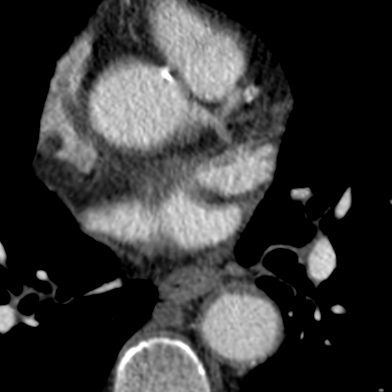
Axial CT angiography image of the chest.
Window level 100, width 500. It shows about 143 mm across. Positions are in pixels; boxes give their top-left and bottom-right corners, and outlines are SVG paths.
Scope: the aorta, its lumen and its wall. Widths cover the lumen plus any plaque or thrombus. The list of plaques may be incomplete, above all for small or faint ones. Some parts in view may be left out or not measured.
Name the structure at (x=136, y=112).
Contrast-filled lumen of the proximal ascending aorta.
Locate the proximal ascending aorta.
Outline M131 64L165 68L179 84L185 98L202 109V116L155 144L138 150L122 148L107 139L92 126L90 96L106 73Z.
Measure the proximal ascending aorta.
About 30 mm wide, cut at a slant.
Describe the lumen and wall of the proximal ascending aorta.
Contrast-filled lumen: near 220 HU.
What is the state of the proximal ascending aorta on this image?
No aneurysm, dissection or stenosis.
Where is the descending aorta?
Outline M233 285L251 287L263 294L275 307L281 323L279 341L270 356L247 367L228 365L216 358L204 344L199 330L201 311L208 298Z.
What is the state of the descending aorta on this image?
Not aneurysmal, dissected or narrowed.
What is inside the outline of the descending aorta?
Contrast-filled lumen: outline M224 294H247L260 298L268 302L277 315L272 346L262 356H256L252 361L229 358L213 349L204 337L206 314Z. Non-calcified plaque or thrombus: (x=237, y=364), on the posterior side; (x=239, y=289), on the anterior side.
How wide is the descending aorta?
Diameter about 30 mm.